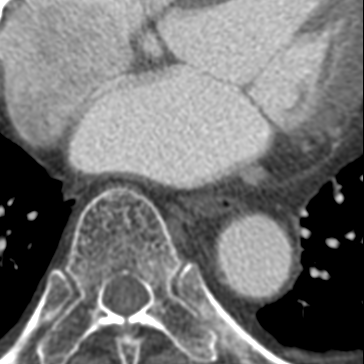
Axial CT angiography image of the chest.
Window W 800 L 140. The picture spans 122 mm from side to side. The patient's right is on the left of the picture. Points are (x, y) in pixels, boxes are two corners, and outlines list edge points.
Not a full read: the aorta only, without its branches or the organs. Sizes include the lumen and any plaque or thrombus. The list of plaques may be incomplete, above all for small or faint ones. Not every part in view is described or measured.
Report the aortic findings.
Descending aorta: (212, 215)-(297, 302)
- finding: single lumen, without aneurysm or stenosis
- size: measuring 30 by 29 mm
- patent lumen: (254, 255)
- non-calcified plaque or thrombus: (218, 273), on the right side; (239, 297), on the right posterior side